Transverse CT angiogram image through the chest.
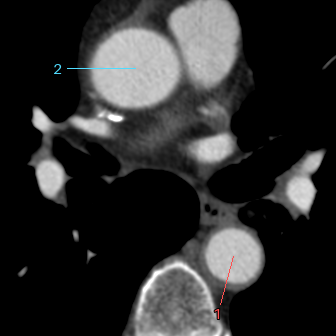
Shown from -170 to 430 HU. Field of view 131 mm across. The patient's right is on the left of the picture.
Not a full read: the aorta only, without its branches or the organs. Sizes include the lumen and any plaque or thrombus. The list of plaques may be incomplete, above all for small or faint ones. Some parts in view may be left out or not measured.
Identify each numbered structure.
1. Patent lumen of the descending thoracic aorta.
2. Patent lumen of the ascending aorta.
No aneurysm, dissection or stenosis here.